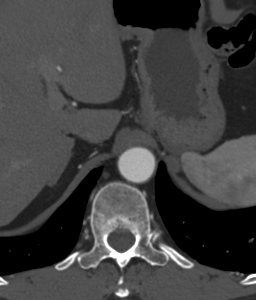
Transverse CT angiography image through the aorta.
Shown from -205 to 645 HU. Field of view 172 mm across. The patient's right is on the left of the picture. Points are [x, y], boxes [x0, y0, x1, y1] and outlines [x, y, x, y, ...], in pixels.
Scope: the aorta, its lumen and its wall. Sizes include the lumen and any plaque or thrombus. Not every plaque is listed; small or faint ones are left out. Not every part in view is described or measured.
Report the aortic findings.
Aorta: outline [130, 147, 146, 148, 154, 157, 155, 165, 153, 172, 142, 182, 127, 180, 119, 170, 119, 157]
- finding: single lumen, without aneurysm or stenosis
- size: diameter about 25 mm